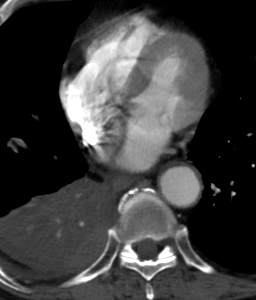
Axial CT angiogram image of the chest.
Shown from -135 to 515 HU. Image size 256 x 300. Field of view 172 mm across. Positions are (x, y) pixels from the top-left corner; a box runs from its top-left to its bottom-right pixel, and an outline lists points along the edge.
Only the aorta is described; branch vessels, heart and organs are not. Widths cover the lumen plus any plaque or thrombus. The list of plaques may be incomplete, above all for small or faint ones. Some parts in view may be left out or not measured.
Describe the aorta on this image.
Descending thoracic aorta outline (173, 160) (181, 160) (188, 163) (198, 172) (201, 179) (201, 192) (198, 199) (193, 204) (186, 207) (178, 207) (171, 204) (166, 199) (158, 184) (158, 175) (161, 168) (166, 163): wider than usual, measuring 33 by 28 mm. Patent lumen: outline (178, 167) (190, 169) (199, 185) (199, 190) (195, 199) (185, 205) (172, 203) (162, 192) (161, 179) (163, 175) (169, 169). Non-calcified wall material: outline (173, 160) (184, 161) (193, 167) (200, 176) (201, 184) (199, 184) (194, 172) (190, 168) (178, 166) (169, 168) (162, 175) (159, 185) (158, 175) (161, 168) (166, 163), on the anterior side, about 20 HU.